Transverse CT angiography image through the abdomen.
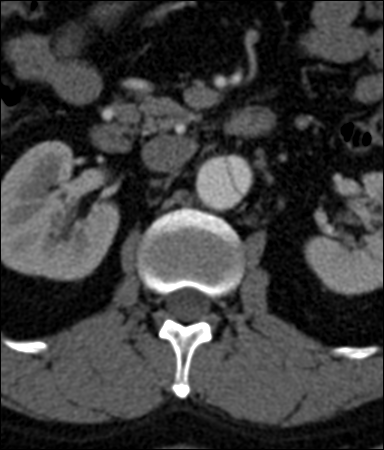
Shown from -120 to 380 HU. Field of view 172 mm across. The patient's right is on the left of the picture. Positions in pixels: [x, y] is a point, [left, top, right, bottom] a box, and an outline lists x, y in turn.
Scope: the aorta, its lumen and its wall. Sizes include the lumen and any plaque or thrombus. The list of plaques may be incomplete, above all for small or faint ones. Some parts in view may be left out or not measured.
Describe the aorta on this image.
Abdominal aorta outline [219, 158, 242, 159, 249, 171, 246, 190, 227, 207, 214, 207, 207, 203, 198, 191, 198, 174, 201, 168, 207, 162]: dissected, with a true and a false lumen, measuring 25 by 22 mm. True lumen: outline [228, 158, 242, 159, 248, 167, 249, 182, 245, 191, 239, 191, 231, 183], along the left anterior wall. False lumen: outline [219, 158, 224, 159, 225, 171, 231, 186, 239, 195, 239, 198, 227, 207, 214, 207, 207, 203, 198, 191, 198, 174, 201, 168, 207, 162], along the right posterior wall, near 210 HU.